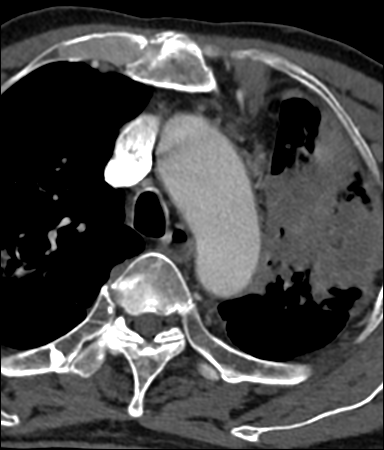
Transverse CT angiography image through the upper chest.
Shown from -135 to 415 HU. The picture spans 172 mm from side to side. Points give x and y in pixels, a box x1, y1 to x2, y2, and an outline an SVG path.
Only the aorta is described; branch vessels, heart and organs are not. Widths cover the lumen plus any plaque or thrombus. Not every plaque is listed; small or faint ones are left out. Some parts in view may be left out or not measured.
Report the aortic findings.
Aortic arch x1=161 y1=116 x2=258 y2=294: single lumen, without aneurysm or stenosis, cut lengthwise, about 34 mm wide. Patent lumen: about 210 HU.